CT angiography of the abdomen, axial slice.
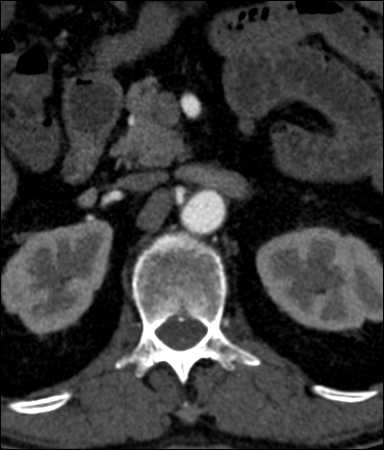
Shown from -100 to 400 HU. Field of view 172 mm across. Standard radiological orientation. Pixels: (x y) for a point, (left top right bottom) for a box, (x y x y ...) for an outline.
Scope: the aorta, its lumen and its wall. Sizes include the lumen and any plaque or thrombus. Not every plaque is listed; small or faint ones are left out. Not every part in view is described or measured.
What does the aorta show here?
Abdominal aorta outline (204 189 215 191 222 198 224 215 221 222 212 230 192 231 182 220 183 207 195 194): single lumen, without aneurysm or stenosis, 21 x 18 mm. Lumen: about 310 HU.